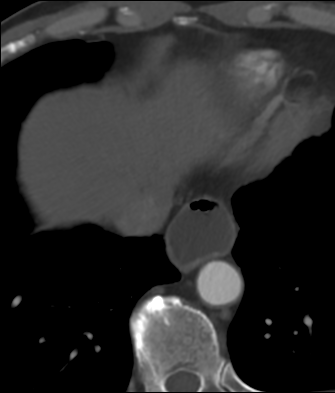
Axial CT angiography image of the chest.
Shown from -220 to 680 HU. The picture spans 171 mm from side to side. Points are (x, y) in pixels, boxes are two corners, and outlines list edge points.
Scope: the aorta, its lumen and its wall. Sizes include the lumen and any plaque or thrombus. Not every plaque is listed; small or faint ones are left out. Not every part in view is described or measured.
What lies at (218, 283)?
Lumen of the descending thoracic aorta.
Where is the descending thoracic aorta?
(199, 263)-(239, 303).
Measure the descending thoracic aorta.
Diameter about 21 mm.
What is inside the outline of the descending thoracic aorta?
Lumen: near 340 HU.
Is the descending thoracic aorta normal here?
Not aneurysmal, dissected or narrowed.